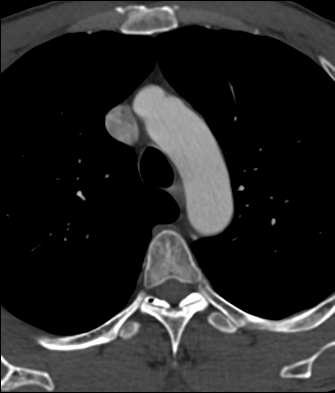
Axial CT angiography image of the upper chest.
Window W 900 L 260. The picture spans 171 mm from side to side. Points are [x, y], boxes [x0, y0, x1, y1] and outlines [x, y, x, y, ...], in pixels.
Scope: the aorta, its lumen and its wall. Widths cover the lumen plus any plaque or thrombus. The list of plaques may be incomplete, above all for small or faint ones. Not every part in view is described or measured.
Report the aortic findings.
Aortic arch outline [147, 86, 157, 86, 167, 96, 180, 100, 205, 124, 215, 141, 226, 168, 232, 203, 230, 219, 219, 231, 203, 233, 191, 224, 187, 213, 185, 188, 181, 174, 172, 159, 155, 145, 143, 119, 134, 110, 135, 97]: no aneurysm, dissection or stenosis, seen along its length, about 25 mm in width.